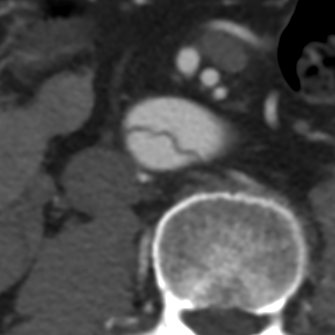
CT angiography of the abdomen, axial slice.
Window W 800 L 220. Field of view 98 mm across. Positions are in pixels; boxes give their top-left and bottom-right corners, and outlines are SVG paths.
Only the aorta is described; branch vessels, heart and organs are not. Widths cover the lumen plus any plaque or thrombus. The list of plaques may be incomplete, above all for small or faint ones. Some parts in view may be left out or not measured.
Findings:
Abdominal aorta x1=128 y1=99 x2=221 y2=167: dissection, about 20 mm wide, cut at a slant. True lumen: outline M133 131L159 138L190 158L172 167H147L128 146V136Z, on the right posterior side. False lumen: outline M153 99H179L198 106L221 127V143L209 155H199L192 148H181L168 130L155 131L140 123L128 125V115L144 101Z, along the left anterior wall, about 350 HU.
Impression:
Dissection of the abdominal aorta.